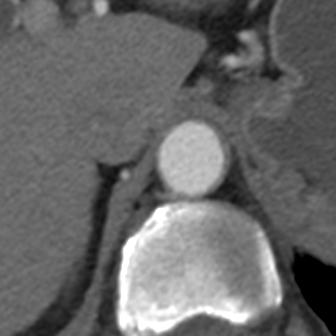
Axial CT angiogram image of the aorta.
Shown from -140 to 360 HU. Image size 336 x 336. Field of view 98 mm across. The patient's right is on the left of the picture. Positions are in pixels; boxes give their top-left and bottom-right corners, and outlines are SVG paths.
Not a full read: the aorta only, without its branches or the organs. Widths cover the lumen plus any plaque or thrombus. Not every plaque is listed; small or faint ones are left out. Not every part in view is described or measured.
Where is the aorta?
x1=159 y1=122 x2=229 y2=194.
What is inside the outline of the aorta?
Patent lumen: near 230 HU.
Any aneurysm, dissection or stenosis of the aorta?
Not aneurysmal, dissected or narrowed.
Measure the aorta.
22 x 20 mm.